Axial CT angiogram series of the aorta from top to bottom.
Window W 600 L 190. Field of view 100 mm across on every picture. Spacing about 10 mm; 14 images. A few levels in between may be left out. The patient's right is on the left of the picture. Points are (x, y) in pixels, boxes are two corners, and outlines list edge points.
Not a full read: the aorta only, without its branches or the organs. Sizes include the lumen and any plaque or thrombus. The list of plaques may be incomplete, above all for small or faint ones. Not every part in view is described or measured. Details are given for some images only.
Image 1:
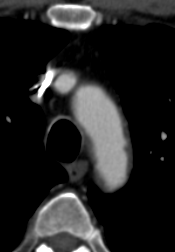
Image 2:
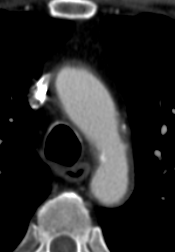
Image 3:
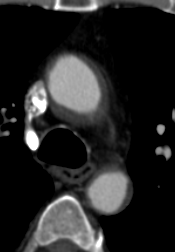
Image 2. Aortic arch outline (66, 60) (82, 62) (93, 71) (97, 80) (110, 97) (116, 119) (125, 124) (122, 141) (132, 154) (132, 189) (123, 202) (116, 206) (101, 206) (91, 199) (89, 183) (99, 167) (98, 149) (84, 131) (72, 120) (63, 103) (56, 98) (52, 91) (52, 75) (56, 68): no aneurysm, dissection or stenosis, cut lengthwise, about 25 mm wide. Contrast-filled lumen: (87, 103). Non-calcified plaque or thrombus: (73, 64); (130, 165).
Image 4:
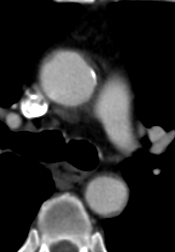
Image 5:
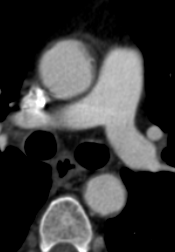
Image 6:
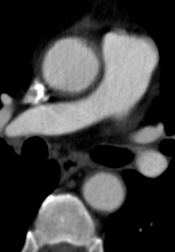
Image 4. Ascending aorta (42, 52)-(96, 104): not aneurysmal, dissected or narrowed, about 30 mm across. Wall calcification: (93, 74), along the left wall. Descending aorta (86, 178)-(125, 212): not aneurysmal, dissected or narrowed, 23 x 20 mm.
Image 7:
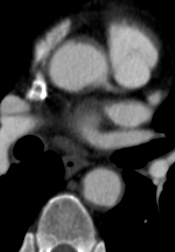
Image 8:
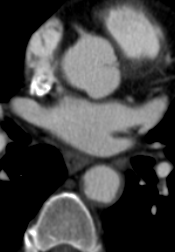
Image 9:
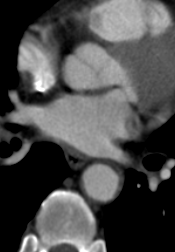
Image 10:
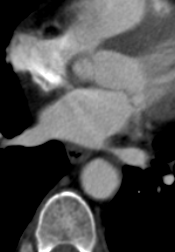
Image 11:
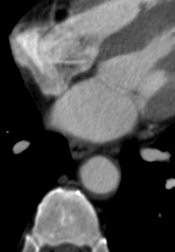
Image 10. Descending aorta (83, 158)-(120, 197): no aneurysm, dissection or stenosis, measuring 24 by 22 mm. Contrast-filled lumen: (99, 179). Non-calcified plaque or thrombus: (113, 163), along the left anterior wall.
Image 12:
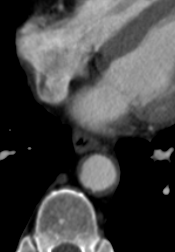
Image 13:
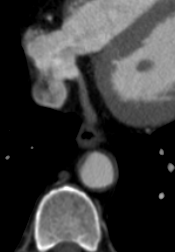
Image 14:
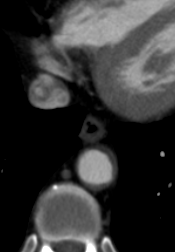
Image 13. Descending aorta (78, 150)-(116, 188): single lumen, without aneurysm or stenosis, diameter about 22 mm. Contrast-filled lumen: (97, 171). Non-calcified plaque or thrombus: (83, 161), on the right anterior side.
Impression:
No aneurysm, dissection or stenosis on these images. Atherosclerosis, with calcified and non-calcified wall material.